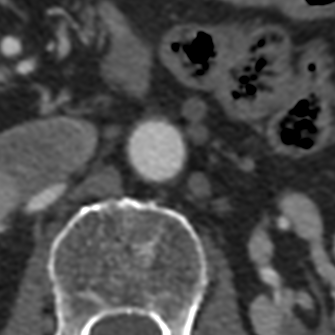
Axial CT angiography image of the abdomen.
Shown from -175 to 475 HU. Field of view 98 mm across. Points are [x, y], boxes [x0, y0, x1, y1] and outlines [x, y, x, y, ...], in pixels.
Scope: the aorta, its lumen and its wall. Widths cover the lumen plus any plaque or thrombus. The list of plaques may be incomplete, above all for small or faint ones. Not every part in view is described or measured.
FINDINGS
Abdominal aorta [132, 123, 182, 177]: single lumen, without aneurysm or stenosis, diameter about 16 mm. Contrast-filled lumen: near 270 HU.
Impression:
No aneurysm, dissection or stenosis here.